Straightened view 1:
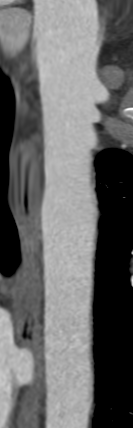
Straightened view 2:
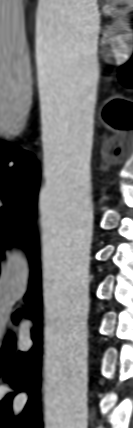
CT angiography: the aorta straightened along its center line, two perpendicular views.
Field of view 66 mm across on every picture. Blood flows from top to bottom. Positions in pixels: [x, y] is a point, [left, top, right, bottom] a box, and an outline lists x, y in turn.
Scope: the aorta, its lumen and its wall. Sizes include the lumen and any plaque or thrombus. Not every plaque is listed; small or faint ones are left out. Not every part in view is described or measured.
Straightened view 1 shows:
Aorta from the ascending part to the descending thoracic part outline [34, 0, 95, 1, 98, 49, 94, 69, 107, 91, 106, 99, 94, 104, 99, 116, 91, 124, 95, 143, 88, 151, 88, 183, 95, 209, 87, 312, 90, 400, 85, 427, 47, 427, 42, 230, 46, 148]: not aneurysmal, dissected or narrowed, greatest width here about 30 mm.
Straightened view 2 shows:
Aorta from the ascending part to the descending thoracic part outline [39, 0, 96, 0, 99, 14, 95, 54, 98, 75, 88, 163, 92, 218, 88, 247, 86, 291, 88, 307, 85, 324, 86, 427, 46, 427, 45, 418, 46, 306, 40, 196, 46, 178, 40, 89, 36, 64, 36, 14]: no aneurysm, dissection or stenosis, up to about 31 mm wide on this picture.
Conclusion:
No aneurysm, dissection or stenosis here.